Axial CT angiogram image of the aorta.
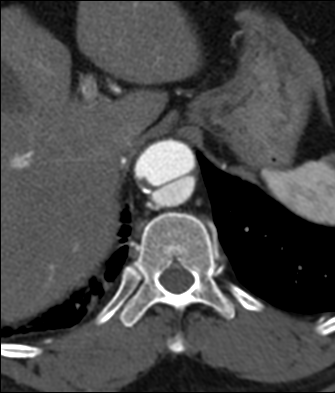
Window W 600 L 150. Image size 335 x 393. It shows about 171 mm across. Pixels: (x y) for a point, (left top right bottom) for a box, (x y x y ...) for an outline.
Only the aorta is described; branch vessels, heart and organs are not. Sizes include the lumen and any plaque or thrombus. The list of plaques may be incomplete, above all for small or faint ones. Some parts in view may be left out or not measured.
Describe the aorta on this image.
Aorta (135 139 194 207): dissected, with a true and a false lumen, 36 x 31 mm. True lumen: outline (189 169 191 170 189 174 194 178 190 196 178 205 156 207 155 202 151 200 149 191 167 191), on the posterior side. False lumen: outline (164 139 177 140 186 144 194 156 194 164 167 190 158 189 144 178 139 179 135 173 138 157 151 144), on the anterior side, about 390 HU.